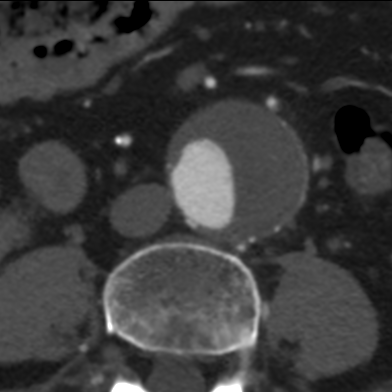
Transverse CT angiography image through the abdomen.
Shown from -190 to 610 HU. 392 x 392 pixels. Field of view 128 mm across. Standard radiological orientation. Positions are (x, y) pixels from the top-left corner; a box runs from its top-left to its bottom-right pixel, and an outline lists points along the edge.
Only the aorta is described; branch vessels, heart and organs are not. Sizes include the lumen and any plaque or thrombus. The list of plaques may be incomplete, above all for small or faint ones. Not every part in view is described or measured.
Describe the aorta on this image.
Abdominal aorta outline (227, 101) (254, 103) (277, 115) (302, 153) (302, 198) (281, 221) (256, 237) (221, 233) (201, 223) (192, 223) (179, 205) (171, 181) (173, 147) (186, 123) (206, 107): aneurysmal, about 44 mm across. Patent lumen: (203, 185), on the right posterior side. Non-calcified wall material: (264, 165), near 40 HU.